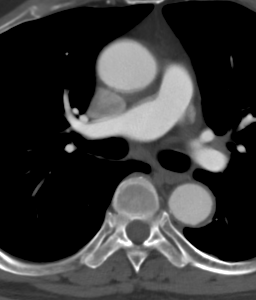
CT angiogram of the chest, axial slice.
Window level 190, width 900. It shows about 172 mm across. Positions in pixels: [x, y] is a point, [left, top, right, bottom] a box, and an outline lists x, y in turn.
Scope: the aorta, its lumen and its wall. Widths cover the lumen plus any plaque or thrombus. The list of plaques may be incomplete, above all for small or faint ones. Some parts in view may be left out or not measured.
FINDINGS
Ascending aorta [99, 41, 155, 91]: slightly wide (borderline), with no dissection or stenosis, measuring 39 by 34 mm.
Descending thoracic aorta [169, 184, 211, 223]: single lumen, without aneurysm or stenosis, 28 x 26 mm. Patent lumen: near 340 HU.
Impression:
Borderline calibre of the ascending aorta.